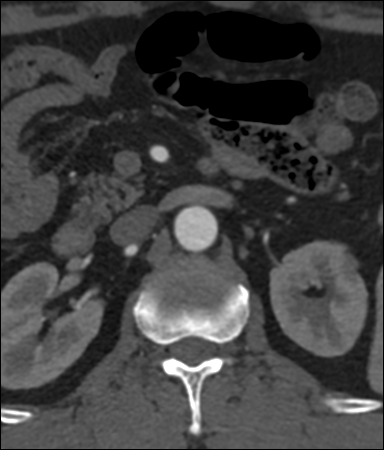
Axial CT angiography image of the abdomen.
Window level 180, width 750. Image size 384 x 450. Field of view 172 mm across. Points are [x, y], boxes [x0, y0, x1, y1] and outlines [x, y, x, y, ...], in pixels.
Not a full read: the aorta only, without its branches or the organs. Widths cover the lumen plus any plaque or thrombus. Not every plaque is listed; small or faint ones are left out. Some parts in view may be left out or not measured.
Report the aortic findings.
Abdominal aorta outline [191, 207, 205, 209, 215, 221, 215, 236, 200, 249, 186, 248, 176, 235, 176, 220, 179, 214]: no aneurysm, dissection or stenosis, diameter about 19 mm. Lumen: about 320 HU.